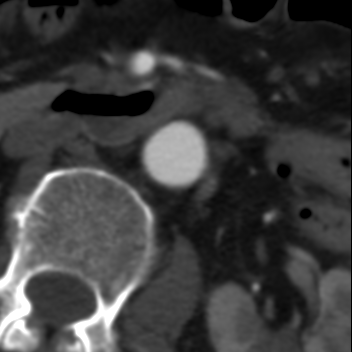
Axial CT angiogram image of the abdomen.
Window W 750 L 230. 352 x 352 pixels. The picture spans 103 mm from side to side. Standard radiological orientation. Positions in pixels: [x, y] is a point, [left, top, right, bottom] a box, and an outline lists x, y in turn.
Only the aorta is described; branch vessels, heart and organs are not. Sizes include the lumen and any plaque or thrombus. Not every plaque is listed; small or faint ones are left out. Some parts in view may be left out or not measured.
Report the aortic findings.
Abdominal aorta: [145, 124, 204, 183]
- finding: single lumen, without aneurysm or stenosis
- size: diameter about 18 mm
- contrast-filled lumen: about 380 HU